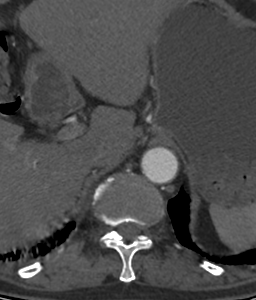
Transverse CT angiogram image through the aorta.
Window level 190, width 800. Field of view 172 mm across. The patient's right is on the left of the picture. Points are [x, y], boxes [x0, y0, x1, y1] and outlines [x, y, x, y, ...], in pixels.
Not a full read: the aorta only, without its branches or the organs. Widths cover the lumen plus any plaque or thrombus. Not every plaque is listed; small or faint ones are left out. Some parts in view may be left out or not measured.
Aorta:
Aorta [141, 147, 177, 183]: no aneurysm, dissection or stenosis, about 25 mm across.
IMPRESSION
No aneurysm, dissection or stenosis here.